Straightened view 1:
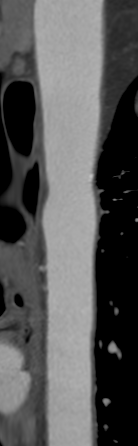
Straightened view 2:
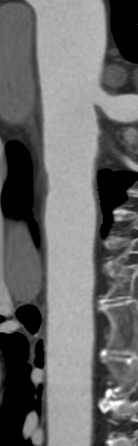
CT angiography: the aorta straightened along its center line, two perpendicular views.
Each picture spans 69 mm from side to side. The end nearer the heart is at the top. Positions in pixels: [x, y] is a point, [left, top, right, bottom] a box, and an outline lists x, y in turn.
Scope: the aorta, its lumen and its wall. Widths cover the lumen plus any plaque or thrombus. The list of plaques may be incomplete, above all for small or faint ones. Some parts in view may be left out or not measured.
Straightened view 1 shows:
Aorta from the ascending part to the descending thoracic part: [34, 0, 102, 445]
- finding: no aneurysm, dissection or stenosis
- size: up to about 33 mm wide on this picture
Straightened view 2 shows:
Aorta from the ascending part to the descending thoracic part: [27, 0, 105, 445]
- finding: single lumen, without aneurysm or stenosis
- size: greatest width here about 34 mm
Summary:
No aneurysm, dissection or stenosis here.